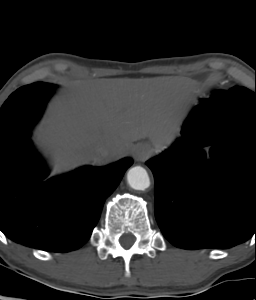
Transverse CT angiogram image through the aorta.
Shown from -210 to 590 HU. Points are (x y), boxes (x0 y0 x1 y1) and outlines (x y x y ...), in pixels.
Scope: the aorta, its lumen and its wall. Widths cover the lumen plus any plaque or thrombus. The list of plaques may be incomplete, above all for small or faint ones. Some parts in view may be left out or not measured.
Findings:
Aorta (128 167 148 189): not aneurysmal, dissected or narrowed.
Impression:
No aneurysm, dissection or stenosis here.